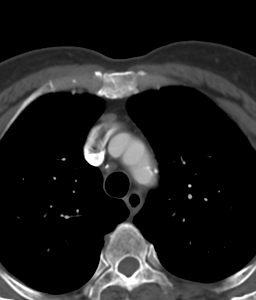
CT angiogram of the upper chest, axial slice.
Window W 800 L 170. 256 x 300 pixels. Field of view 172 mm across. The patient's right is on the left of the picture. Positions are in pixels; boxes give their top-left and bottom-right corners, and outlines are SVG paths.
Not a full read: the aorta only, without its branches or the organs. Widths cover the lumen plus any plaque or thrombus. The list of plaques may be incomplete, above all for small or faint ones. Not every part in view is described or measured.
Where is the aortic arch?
Outline M122 134H127L133 140L143 145L147 155V161L154 171V175L148 182H139L135 178L120 142V136Z.
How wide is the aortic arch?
Only partly in this plane.
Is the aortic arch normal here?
Single lumen, without aneurysm or stenosis.
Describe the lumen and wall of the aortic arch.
Lumen: near 320 HU.